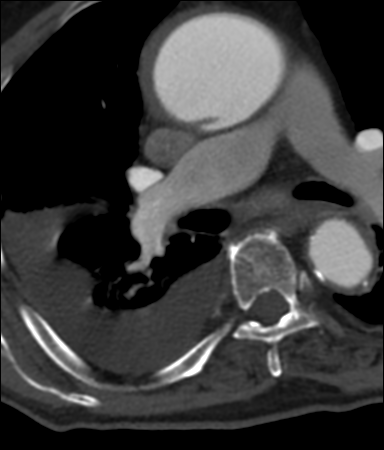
Transverse CT angiogram image through the chest.
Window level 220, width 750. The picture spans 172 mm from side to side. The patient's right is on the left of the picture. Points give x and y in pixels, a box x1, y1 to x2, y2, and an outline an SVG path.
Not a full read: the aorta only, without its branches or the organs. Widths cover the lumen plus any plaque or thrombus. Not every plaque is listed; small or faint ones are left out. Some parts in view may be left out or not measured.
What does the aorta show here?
Ascending aorta outline M204 8H229L250 17L272 35L282 57L281 75L272 93L247 117L231 125L212 129L180 125L165 117L150 102L141 81V57L150 36L172 17Z: dissected and aneurysmal, measuring 64 by 54 mm. True lumen: outline M211 14L237 15L255 21L266 29L278 44L282 57L279 82L257 107L196 120L180 119L165 107L158 95L155 86L156 60L172 32L194 18Z, near 360 HU. False lumen: (x=227, y=120), on the posterior side, near 330 HU. Non-calcified wall material: outline M204 8H229L234 9L236 14L212 12L185 21L164 41L153 65V85L156 94L171 114L185 122L212 119V122L199 127L180 125L165 117L144 92L141 81V57L150 36L165 21L176 15Z, on the right side, near 60 HU.
Descending aorta outline M325 221L348 222L356 225L368 237L371 245V270L364 285L351 290H336L321 282L309 270L306 263V240L309 233Z: no aneurysm, dissection or stenosis, short axis about 29 mm (oblique cut). Contrast-filled lumen: (x=340, y=253), about 340 HU. Non-calcified wall material: (x=332, y=285), on the posterior side; (x=365, y=238), on the left anterior side. Wall calcification: (x=319, y=274), on the right posterior side.
Stanford type A dissection, since it involves the ascending aorta.